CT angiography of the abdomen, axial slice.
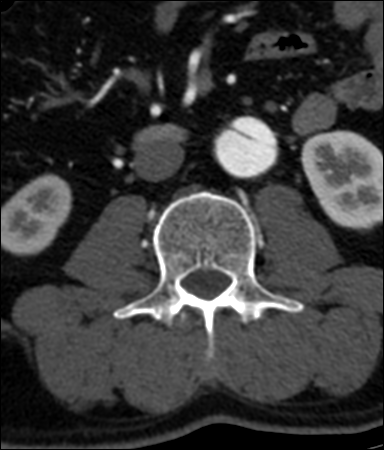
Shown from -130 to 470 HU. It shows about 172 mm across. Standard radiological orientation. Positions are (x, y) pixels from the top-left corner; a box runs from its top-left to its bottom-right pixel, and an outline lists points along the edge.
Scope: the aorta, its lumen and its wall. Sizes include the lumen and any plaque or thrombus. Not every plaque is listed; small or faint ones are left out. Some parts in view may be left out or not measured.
Aorta:
Abdominal aorta outline (237, 117) (254, 117) (275, 134) (275, 162) (257, 176) (240, 177) (231, 174) (216, 158) (216, 138): dissection, with two lumens, measuring 28 by 27 mm. True lumen: outline (237, 117) (254, 117) (264, 123) (274, 133) (276, 149) (242, 137) (233, 125), on the left anterior side. False lumen: outline (231, 128) (234, 128) (242, 138) (273, 150) (275, 159) (271, 165) (263, 168) (263, 173) (257, 176) (236, 176) (226, 171) (218, 161) (215, 152) (216, 138) (225, 129), along the right posterior wall, about 370 HU.
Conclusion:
Dissection of the abdominal aorta.